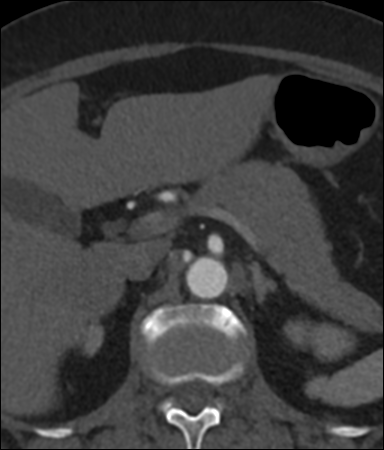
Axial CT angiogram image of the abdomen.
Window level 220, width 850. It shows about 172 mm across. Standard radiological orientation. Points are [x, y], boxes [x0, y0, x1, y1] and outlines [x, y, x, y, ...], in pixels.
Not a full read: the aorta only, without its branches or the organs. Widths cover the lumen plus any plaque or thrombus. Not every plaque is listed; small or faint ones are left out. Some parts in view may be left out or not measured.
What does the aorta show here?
Abdominal aorta [188, 258, 225, 297]: no aneurysm, dissection or stenosis, 18 x 17 mm. Lumen: near 350 HU.